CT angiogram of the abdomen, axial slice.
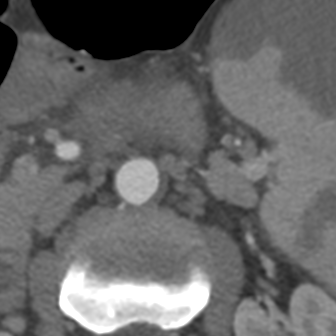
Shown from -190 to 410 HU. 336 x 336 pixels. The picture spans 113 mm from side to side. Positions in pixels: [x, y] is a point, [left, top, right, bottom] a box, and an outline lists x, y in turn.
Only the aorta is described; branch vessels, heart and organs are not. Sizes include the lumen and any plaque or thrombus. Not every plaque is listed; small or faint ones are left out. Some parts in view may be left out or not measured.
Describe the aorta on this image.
Abdominal aorta [116, 160, 165, 205]: single lumen, without aneurysm or stenosis, about 16 mm across. Contrast-filled lumen: outline [131, 160, 150, 160, 157, 169, 157, 187, 141, 203, 128, 201, 116, 185, 118, 171], near 230 HU. Non-calcified plaque or thrombus: [160, 190], on the left posterior side, near 40 HU.